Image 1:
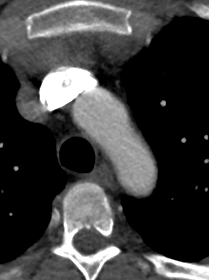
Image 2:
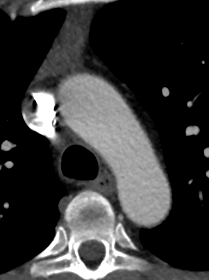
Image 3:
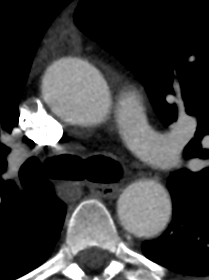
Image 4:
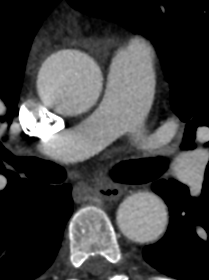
CT of the aorta, axial stack going downward.
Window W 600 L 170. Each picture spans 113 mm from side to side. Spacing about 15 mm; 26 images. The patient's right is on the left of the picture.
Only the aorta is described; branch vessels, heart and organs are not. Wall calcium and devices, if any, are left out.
Images 1-4 pass through the ascending aorta, aortic arch and descending aorta.
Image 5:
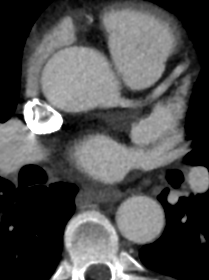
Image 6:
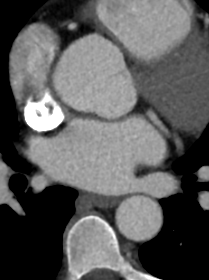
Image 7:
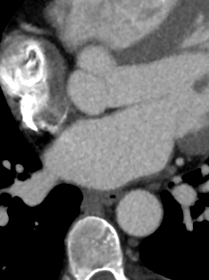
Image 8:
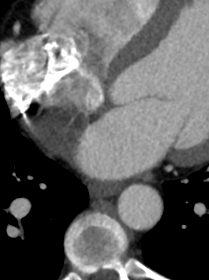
Images 5-8 pass through the ascending aorta and descending aorta.
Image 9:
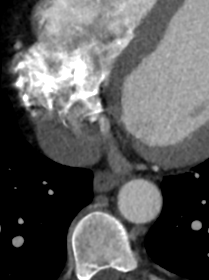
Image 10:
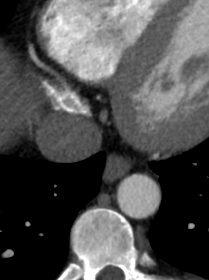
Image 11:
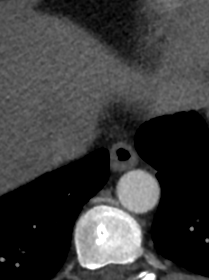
Images 9 to 11: descending aorta.
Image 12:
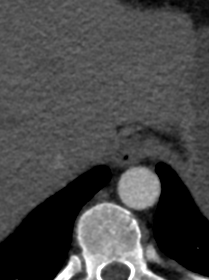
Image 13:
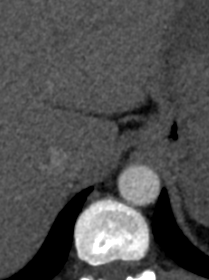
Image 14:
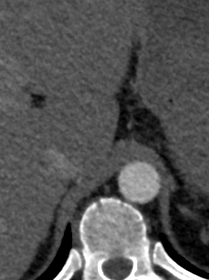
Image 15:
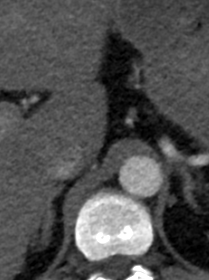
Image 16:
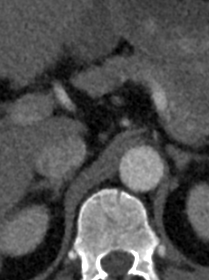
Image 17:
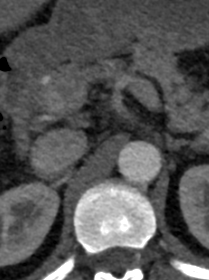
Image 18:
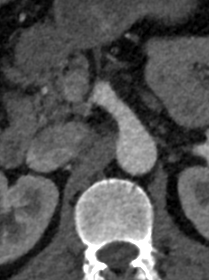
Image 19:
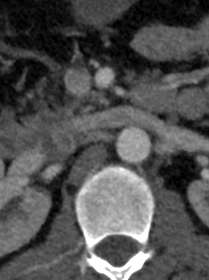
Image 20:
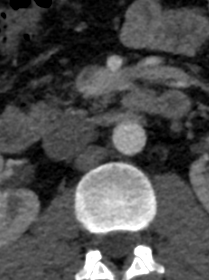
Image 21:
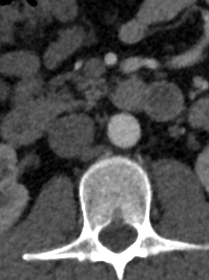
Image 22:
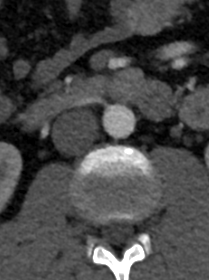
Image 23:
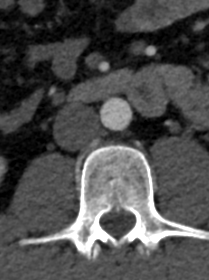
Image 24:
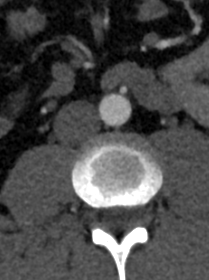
Images 21 to 24: abdominal aorta.
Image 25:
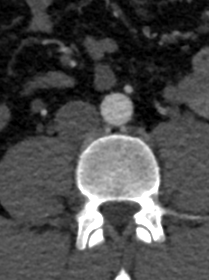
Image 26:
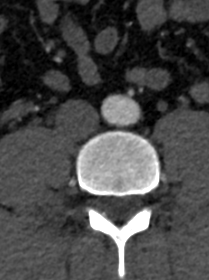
Images 25 to 26: abdominal aorta and aortic bifurcation.
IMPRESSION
This is an arterial-phase CT angiogram. The aortic blood measures about 250 HU. Normal aorta of an adult under 30.